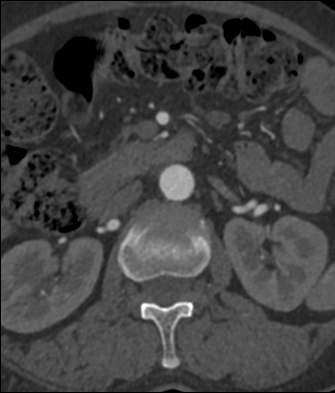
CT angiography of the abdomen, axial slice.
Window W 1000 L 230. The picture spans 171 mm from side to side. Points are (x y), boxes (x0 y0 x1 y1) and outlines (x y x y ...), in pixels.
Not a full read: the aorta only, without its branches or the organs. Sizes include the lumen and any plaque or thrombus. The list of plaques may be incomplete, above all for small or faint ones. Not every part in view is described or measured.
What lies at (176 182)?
Lumen of the abdominal aorta.
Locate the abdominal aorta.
(160 165 193 199).
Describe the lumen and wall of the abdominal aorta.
Lumen: about 390 HU.
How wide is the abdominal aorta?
Measuring 18 by 17 mm.
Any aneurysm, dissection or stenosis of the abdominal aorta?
Single lumen, without aneurysm or stenosis.